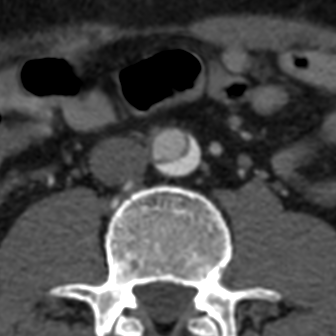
CT angiography of the abdomen, axial slice.
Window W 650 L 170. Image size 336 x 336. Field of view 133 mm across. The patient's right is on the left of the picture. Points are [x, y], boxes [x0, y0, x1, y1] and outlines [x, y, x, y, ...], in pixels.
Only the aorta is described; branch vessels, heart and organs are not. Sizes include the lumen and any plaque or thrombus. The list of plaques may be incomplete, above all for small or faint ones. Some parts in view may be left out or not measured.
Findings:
Abdominal aorta [150, 127, 200, 176]: dissection, 21 x 18 mm. True lumen: [169, 144], along the right anterior wall. False lumen: [184, 164], on the left posterior side, near 320 HU.
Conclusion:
Dissection of the abdominal aorta.